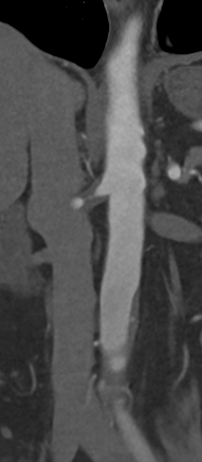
Coronal CT angiogram reformat of the abdominal aorta.
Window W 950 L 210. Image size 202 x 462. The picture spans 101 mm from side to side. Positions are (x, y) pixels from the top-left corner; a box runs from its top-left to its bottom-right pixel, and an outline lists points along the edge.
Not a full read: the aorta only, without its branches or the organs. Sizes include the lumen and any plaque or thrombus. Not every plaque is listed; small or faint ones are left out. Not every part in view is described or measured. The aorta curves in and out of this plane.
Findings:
Aorta from the diaphragm to the abdominal part outline (133, 18) (140, 23) (135, 87) (146, 149) (143, 238) (133, 294) (134, 328) (125, 351) (118, 352) (125, 357) (124, 366) (112, 370) (100, 342) (109, 198) (100, 195) (96, 186) (106, 170) (107, 64): no dissection or stenosis seen; the true width is hard to judge on this cut, only partly in this plane. Non-calcified wall material: (132, 318), near 50 HU.
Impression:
No dissection or stenosis here. Atherosclerosis, with non-calcified plaque or thrombus.